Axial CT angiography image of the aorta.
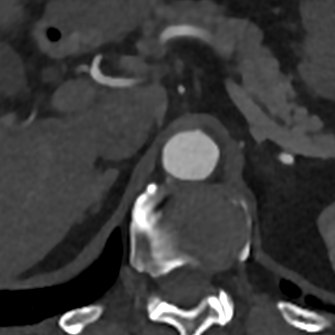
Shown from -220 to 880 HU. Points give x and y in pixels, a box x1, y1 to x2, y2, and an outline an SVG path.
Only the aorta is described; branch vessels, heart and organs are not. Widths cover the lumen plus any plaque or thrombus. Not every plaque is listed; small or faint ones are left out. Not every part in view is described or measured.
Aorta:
Aorta outline M188 132H200L216 146L214 165L204 177H179L164 167L167 143L174 136Z: not aneurysmal, dissected or narrowed.
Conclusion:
No aneurysm, dissection or stenosis here.